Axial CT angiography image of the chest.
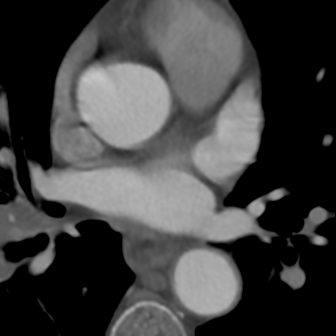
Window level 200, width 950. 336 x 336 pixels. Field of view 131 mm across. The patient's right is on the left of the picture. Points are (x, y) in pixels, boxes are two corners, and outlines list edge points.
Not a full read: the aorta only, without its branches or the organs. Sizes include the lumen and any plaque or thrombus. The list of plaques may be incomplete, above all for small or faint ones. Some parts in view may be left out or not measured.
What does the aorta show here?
Proximal ascending aorta (77, 63)-(170, 148): borderline calibre; not dissected or narrowed, diameter about 36 mm. Patent lumen: about 370 HU.
Descending aorta (171, 248)-(239, 316): not aneurysmal, dissected or narrowed, diameter about 27 mm.